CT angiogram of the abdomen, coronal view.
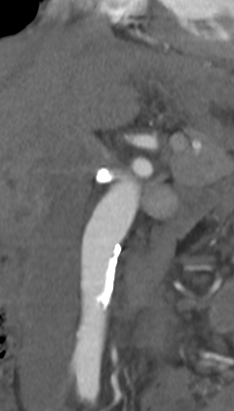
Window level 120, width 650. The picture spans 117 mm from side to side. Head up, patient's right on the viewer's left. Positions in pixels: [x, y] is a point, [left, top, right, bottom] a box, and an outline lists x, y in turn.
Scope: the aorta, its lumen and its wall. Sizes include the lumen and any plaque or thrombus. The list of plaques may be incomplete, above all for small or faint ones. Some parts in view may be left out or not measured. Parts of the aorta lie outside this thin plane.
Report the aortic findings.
Abdominal aorta outline [113, 174, 122, 174, 133, 179, 138, 186, 137, 204, 132, 220, 120, 241, 112, 287, 104, 311, 97, 385, 78, 385, 73, 359, 79, 341, 77, 334, 83, 321, 84, 309, 81, 286, 83, 236, 98, 203, 113, 186, 121, 182, 120, 179, 112, 179]: single lumen, without aneurysm or stenosis, greatest width here about 18 mm. Calcified plaque: [117, 249].